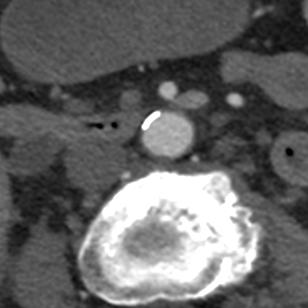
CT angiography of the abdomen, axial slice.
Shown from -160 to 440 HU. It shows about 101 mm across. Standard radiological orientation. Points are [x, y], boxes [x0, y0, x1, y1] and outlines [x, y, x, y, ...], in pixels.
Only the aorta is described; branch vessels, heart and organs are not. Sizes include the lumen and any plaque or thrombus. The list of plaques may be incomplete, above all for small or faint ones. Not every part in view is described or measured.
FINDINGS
Abdominal aorta outline [158, 109, 178, 111, 192, 127, 190, 144, 171, 159, 153, 157, 140, 140, 142, 121]: single lumen, without aneurysm or stenosis, 17 x 17 mm. Lumen: outline [167, 115, 182, 115, 192, 127, 190, 144, 173, 157, 155, 155, 142, 140, 144, 132]. Wall calcification: [154, 115], on the right anterior side.
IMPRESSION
No aneurysm, dissection or stenosis here. Atherosclerosis, with aortic wall calcification.